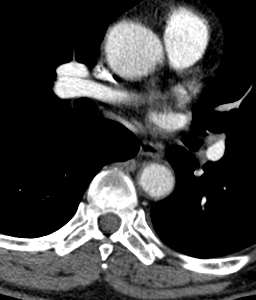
Axial CT angiography image of the chest.
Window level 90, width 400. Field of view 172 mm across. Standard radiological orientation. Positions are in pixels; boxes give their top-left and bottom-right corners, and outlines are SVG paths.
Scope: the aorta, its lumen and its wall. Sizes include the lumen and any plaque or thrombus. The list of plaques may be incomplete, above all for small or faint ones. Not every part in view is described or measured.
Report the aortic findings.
Proximal ascending aorta outline M121 21L140 23L157 36L164 48L162 60L146 75L126 78L116 73L108 64L105 52L106 34L111 27Z: borderline calibre; not dissected or narrowed, diameter about 39 mm.
Descending aorta outline M149 157L165 161L175 172V182L173 186L168 193L159 199H149L145 197L140 192L137 185V171L141 163Z: not aneurysmal, dissected or narrowed, measuring 29 by 26 mm. Lumen: outline M150 163L163 165L170 171L173 177V185L170 191L159 197L157 195L155 197L151 196L142 189L138 183V178L144 166Z. Non-calcified plaque or thrombus: outline M149 157L161 159L168 163L173 168L175 176H173L166 166L156 162L144 163L141 172L137 174L141 163Z, on the anterior side.